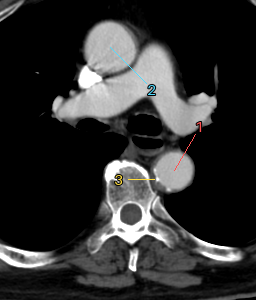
Transverse CT angiography image through the chest.
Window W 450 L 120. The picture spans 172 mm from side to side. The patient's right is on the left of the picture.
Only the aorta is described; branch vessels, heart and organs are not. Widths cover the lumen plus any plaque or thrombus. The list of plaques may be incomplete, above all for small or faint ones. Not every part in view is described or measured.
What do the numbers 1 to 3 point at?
1. Lumen of the descending thoracic aorta.
2. Lumen of the ascending aorta.
3. Wall calcification in the descending thoracic aorta.
No aneurysm, dissection or stenosis here. Calcified plaque.